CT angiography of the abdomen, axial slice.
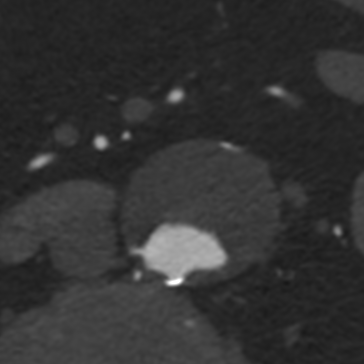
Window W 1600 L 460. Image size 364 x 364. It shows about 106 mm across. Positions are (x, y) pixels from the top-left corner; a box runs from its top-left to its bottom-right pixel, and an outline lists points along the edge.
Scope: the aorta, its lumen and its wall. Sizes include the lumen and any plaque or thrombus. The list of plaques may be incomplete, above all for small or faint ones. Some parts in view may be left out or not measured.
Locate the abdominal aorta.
Outline (180, 143) (229, 143) (264, 174) (270, 189) (270, 220) (261, 243) (227, 275) (198, 285) (162, 285) (131, 254) (124, 222) (136, 175) (148, 161).
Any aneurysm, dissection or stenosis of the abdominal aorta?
Aneurysmal dilatation.
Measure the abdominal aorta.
About 42 mm across.
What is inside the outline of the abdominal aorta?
Patent lumen: outline (178, 221) (215, 233) (227, 254) (227, 263) (210, 271) (184, 269) (181, 274) (169, 275) (150, 271) (143, 261) (147, 254) (143, 244) (162, 223), on the posterior side, about 700 HU. Non-calcified wall material: (210, 188), about 40 HU. Calcified plaque: (176, 281), on the posterior side.